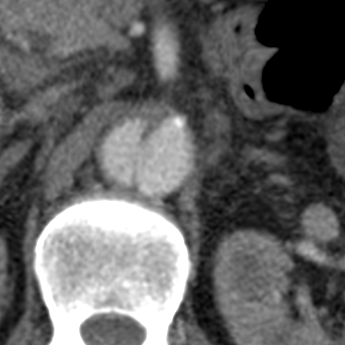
Transverse CT angiogram image through the aorta.
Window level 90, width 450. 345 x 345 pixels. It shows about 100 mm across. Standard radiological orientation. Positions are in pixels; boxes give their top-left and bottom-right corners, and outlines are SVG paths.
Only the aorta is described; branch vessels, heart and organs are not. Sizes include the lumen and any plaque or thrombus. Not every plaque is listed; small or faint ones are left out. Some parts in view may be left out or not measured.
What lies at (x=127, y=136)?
False lumen of the aorta.
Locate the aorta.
Outline M138 109L178 116L183 122L189 146L187 172L168 191H131L105 167L103 144L110 128L122 116Z.
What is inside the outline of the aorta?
True lumen: (x=163, y=163), along the left posterior wall, near 180 HU. False lumen: outline M138 109L159 111L166 119L150 135L148 144L138 145L132 153L137 168L134 179L139 183L137 192L131 191L130 182L121 185L112 176V169L103 160V144L110 128L122 116Z, along the right anterior wall, about 170 HU.
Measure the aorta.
Measuring 26 by 25 mm.
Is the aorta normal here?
Dissection.